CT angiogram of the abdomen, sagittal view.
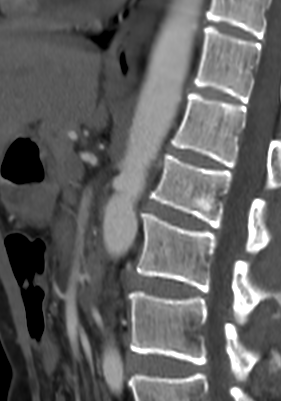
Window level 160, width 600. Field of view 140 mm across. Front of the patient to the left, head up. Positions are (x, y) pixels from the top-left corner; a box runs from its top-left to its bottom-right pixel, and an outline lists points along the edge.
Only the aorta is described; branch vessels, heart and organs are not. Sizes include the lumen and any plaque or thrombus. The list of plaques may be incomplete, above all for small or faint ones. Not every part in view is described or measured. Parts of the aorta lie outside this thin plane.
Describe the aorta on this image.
Aorta from the descending thoracic part to the abdominal part: outline (179, 0) (198, 0) (180, 97) (153, 158) (145, 166) (141, 190) (132, 203) (136, 222) (134, 235) (125, 250) (110, 253) (104, 222) (110, 201) (120, 193) (114, 181) (125, 167) (131, 132) (158, 41) (170, 19) (178, 13) (174, 9)
- finding: single lumen, without aneurysm or stenosis
- size: cut off-center by this plane